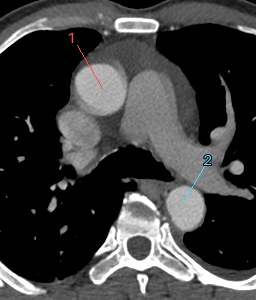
CT angiogram of the chest, axial slice.
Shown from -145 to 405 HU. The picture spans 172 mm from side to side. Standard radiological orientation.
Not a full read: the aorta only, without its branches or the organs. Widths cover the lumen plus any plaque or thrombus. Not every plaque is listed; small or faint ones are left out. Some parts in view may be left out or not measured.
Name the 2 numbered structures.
1. Contrast-filled lumen of the ascending aorta.
2. Contrast-filled lumen of the descending aorta.
No aneurysm, dissection or stenosis here.